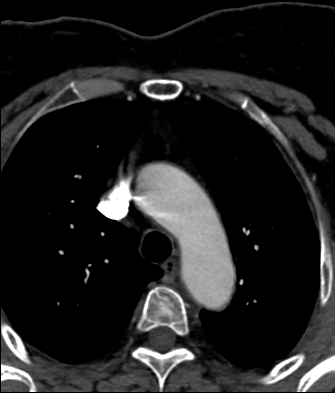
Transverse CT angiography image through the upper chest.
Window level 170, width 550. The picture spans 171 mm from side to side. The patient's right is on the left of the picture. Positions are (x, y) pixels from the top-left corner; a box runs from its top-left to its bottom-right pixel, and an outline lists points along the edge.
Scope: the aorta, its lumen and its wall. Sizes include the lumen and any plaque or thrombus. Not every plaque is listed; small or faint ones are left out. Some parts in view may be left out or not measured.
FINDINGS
Aortic arch outline (152, 164) (170, 165) (184, 172) (203, 191) (215, 211) (226, 239) (233, 268) (230, 296) (219, 307) (207, 307) (191, 295) (182, 279) (181, 247) (178, 238) (151, 215) (145, 213) (136, 203) (139, 174) (146, 166): not aneurysmal, dissected or narrowed, seen along its length, about 28 mm in width. Lumen: about 260 HU.
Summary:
No aneurysm, dissection or stenosis here.